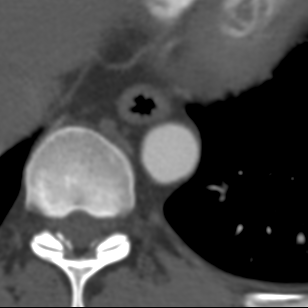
Axial CT angiogram image of the aorta.
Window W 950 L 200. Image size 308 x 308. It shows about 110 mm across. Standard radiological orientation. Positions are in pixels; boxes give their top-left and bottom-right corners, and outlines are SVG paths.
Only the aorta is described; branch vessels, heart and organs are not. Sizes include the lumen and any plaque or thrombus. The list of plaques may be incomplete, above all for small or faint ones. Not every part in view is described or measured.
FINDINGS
Aorta x1=142 y1=124 x2=197 y2=182: no aneurysm, dissection or stenosis, 21 x 20 mm. Contrast-filled lumen: near 380 HU.
IMPRESSION
No aneurysm, dissection or stenosis here.